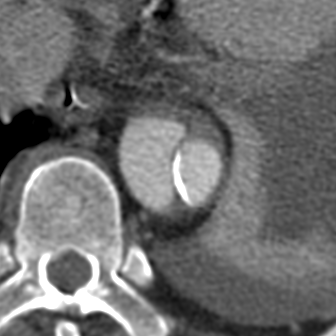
Axial CT angiogram image of the chest.
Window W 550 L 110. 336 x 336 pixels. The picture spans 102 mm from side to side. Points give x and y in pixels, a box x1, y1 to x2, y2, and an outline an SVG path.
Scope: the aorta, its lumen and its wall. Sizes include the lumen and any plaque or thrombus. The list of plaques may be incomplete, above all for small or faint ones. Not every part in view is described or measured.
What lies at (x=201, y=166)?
True lumen of the descending thoracic aorta.
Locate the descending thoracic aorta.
x1=122 y1=110 x2=223 y2=215.
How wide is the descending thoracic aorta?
Diameter about 32 mm.
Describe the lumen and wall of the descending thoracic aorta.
True lumen: outline M196 141L213 147L221 164L216 183L203 200L183 176L184 144Z, on the left side, about 230 HU. False lumen: (x=147, y=156), on the right side, about 200 HU. Non-calcified wall material: (x=174, y=208), on the posterior side; (x=196, y=128), on the left anterior side. Calcified plaque: (x=178, y=182), along the left posterior wall.
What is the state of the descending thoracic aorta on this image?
Dissection, with two lumens.